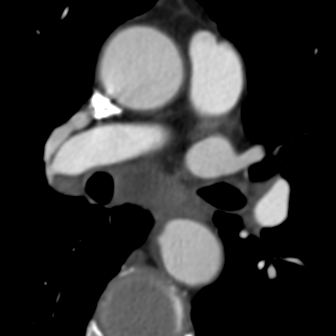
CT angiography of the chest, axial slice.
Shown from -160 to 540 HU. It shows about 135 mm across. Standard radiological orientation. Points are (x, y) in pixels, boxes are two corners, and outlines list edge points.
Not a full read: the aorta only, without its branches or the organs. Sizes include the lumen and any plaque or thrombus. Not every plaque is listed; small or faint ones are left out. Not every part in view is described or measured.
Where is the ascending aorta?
(101, 27)-(182, 109).
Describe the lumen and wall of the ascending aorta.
Contrast-filled lumen: near 340 HU.
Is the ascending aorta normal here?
No aneurysm, dissection or stenosis.
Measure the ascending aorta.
Diameter about 33 mm.
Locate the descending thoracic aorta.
(151, 220)-(218, 282).
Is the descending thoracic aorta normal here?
Single lumen, without aneurysm or stenosis.
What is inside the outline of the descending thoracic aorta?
Contrast-filled lumen: about 320 HU. Non-calcified plaque or thrombus: outline (163, 223) (165, 229) (158, 237) (158, 242) (164, 270) (154, 262) (151, 254) (154, 232), along the right wall.
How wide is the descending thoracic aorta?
Measuring 29 by 24 mm.